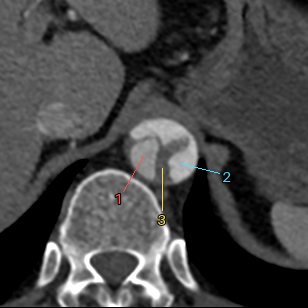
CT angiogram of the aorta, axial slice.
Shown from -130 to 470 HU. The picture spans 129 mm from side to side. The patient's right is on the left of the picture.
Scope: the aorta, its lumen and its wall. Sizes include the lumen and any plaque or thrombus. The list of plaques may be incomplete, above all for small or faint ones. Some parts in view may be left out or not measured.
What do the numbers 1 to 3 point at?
1. True lumen of the aorta.
2. False lumen of the aorta.
3. Non-calcified wall material in the aorta.
Dissection of the aorta.